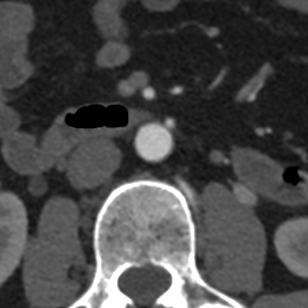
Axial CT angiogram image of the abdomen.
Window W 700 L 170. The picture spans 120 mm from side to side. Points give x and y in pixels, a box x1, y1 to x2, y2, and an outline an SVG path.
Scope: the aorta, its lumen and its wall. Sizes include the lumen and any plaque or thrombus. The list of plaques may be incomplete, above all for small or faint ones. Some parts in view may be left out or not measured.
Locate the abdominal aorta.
x1=137 y1=126 x2=169 y2=157.
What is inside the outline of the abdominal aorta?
Lumen: near 320 HU.
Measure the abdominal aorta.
Measuring 13 by 12 mm.
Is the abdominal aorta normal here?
Unremarkable.